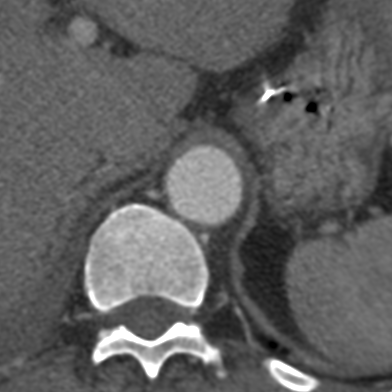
Transverse CT angiogram image through the aorta.
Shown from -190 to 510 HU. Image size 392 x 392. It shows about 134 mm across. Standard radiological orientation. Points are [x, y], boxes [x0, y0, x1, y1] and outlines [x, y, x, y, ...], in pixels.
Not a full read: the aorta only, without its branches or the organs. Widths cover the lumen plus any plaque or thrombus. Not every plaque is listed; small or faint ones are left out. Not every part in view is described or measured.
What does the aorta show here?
[{"segment": "aorta", "location": "[167, 147, 240, 222]", "finding": "single lumen, without aneurysm or stenosis", "size": "measuring 26 by 25 mm"}]